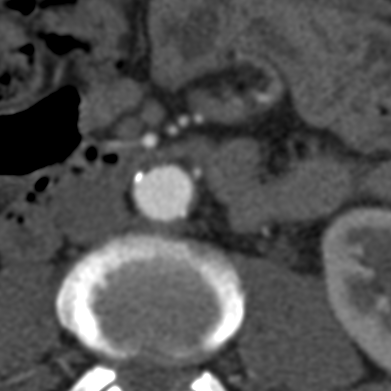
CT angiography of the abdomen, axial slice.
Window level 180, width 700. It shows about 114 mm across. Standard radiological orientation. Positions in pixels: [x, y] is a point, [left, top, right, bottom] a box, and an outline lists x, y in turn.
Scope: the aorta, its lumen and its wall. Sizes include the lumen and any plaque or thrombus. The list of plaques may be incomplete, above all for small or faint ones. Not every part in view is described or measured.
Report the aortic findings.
Abdominal aorta outline [163, 168, 179, 170, 191, 184, 187, 212, 174, 220, 151, 217, 135, 196, 135, 177, 140, 172]: single lumen, without aneurysm or stenosis, 17 x 15 mm. Wall calcification: [138, 177], along the right anterior wall.